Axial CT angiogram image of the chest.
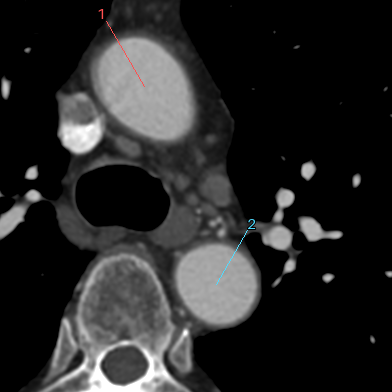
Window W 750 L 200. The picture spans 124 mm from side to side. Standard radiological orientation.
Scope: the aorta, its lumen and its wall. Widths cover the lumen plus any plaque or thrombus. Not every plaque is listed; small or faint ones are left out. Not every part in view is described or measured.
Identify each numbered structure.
1. Patent lumen of the ascending aorta.
2. Patent lumen of the descending aorta.
No aneurysm, dissection or stenosis here.